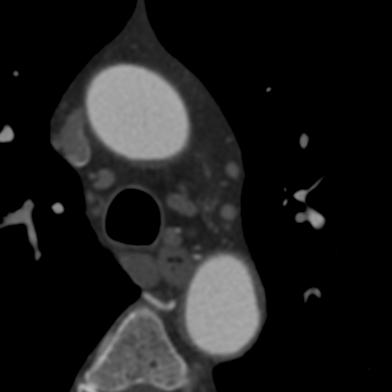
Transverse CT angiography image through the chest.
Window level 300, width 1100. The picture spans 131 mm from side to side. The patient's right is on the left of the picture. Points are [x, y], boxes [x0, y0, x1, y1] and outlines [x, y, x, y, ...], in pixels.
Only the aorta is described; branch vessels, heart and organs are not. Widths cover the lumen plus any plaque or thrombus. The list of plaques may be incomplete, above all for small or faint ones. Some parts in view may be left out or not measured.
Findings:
Ascending aorta [89, 66, 186, 158]: single lumen, without aneurysm or stenosis, about 28 mm wide, cut at a slant.
Descending thoracic aorta [187, 257, 256, 352]: no aneurysm, dissection or stenosis, short axis about 23 mm (oblique cut).
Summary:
No aneurysm, dissection or stenosis here.